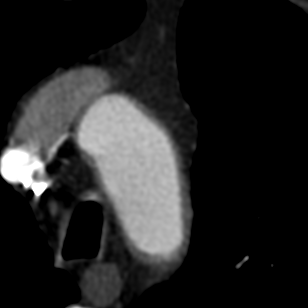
CT angiogram of the upper chest, axial slice.
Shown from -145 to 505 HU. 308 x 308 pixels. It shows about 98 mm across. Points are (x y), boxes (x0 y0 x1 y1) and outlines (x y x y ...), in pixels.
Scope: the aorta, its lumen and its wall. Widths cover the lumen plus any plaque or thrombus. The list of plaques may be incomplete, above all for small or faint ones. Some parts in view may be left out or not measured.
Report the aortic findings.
Aortic arch: (78 98 180 253)
- finding: single lumen, without aneurysm or stenosis
- size: cut lengthwise, about 23 mm wide